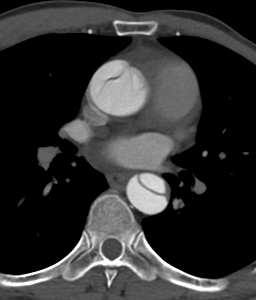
Axial CT angiogram image of the chest.
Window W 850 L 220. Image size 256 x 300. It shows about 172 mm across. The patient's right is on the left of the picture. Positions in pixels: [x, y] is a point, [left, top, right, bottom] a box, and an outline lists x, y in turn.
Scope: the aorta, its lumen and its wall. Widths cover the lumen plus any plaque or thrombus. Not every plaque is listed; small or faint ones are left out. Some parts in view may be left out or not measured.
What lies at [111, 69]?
False lumen of the ascending aorta.
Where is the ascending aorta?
Outline [116, 60, 124, 61, 130, 67, 137, 70, 142, 77, 142, 83, 145, 89, 145, 97, 141, 106, 135, 111, 124, 115, 107, 113, 102, 110, 93, 101, 90, 94, 90, 83, 94, 74, 105, 64].
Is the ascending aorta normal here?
Dissection, with two lumens.
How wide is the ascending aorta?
About 37 mm across.
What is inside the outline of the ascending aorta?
True lumen: outline [131, 67, 137, 70, 141, 75, 139, 77, 142, 80, 142, 87, 145, 89, 143, 103, 138, 109, 128, 114, 116, 115, 107, 113, 96, 104, 98, 91, 105, 81, 117, 79, 121, 75, 121, 72, 126, 72], on the left posterior side, near 400 HU. False lumen: outline [116, 60, 124, 61, 127, 64, 128, 70, 121, 71, 116, 76, 107, 78, 97, 91, 94, 102, 90, 94, 90, 83, 94, 74, 105, 64], along the right anterior wall, about 400 HU.
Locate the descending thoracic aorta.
Outline [142, 173, 149, 173, 159, 177, 167, 186, 168, 193, 166, 205, 158, 212, 146, 213, 134, 206, 128, 198, 127, 185, 130, 179].
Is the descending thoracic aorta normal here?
Dissected, with a true and a false lumen.
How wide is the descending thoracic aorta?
About 28 mm across.
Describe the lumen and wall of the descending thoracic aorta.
True lumen: outline [142, 173, 149, 173, 159, 177, 164, 182, 164, 192, 157, 192, 142, 184, 138, 178], on the left anterior side. False lumen: outline [135, 175, 137, 175, 138, 182, 144, 188, 165, 197, 166, 205, 160, 211, 146, 213, 132, 204, 128, 198, 127, 185, 130, 179], on the right posterior side, near 490 HU.
Stanford type A dissection, since it involves the ascending aorta.